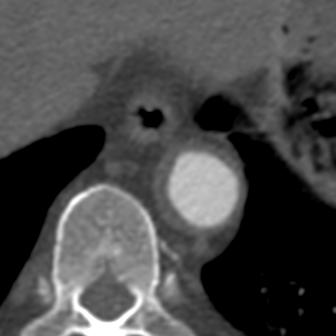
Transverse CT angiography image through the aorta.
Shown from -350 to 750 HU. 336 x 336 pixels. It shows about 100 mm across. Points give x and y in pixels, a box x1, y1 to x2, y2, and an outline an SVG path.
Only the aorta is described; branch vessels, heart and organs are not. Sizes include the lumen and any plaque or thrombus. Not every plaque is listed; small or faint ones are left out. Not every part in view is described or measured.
Aorta:
Aorta x1=154 y1=141 x2=242 y2=232: no aneurysm, dissection or stenosis, measuring 28 by 27 mm. Contrast-filled lumen: outline M184 152H203L215 157L238 182L236 202L215 225L190 223L169 197V176Z, about 460 HU. Non-calcified wall material: (x=162, y=182), along the right anterior wall, about 50 HU.
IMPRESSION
No aneurysm, dissection or stenosis here. Non-calcified plaque or thrombus.